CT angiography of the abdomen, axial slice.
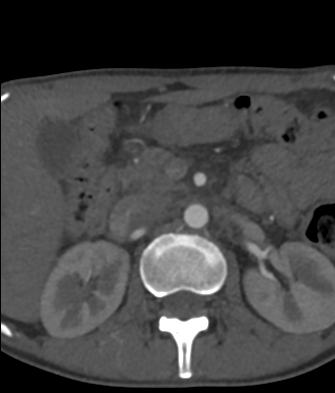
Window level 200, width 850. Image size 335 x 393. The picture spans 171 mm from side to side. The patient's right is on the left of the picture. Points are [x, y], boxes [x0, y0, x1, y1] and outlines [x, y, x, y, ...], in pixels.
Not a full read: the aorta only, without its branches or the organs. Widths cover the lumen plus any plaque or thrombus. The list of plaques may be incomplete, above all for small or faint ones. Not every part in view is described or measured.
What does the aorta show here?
[{"segment": "abdominal aorta", "location": "[185, 204, 207, 227]", "finding": "normal", "size": "about 12 mm across"}]